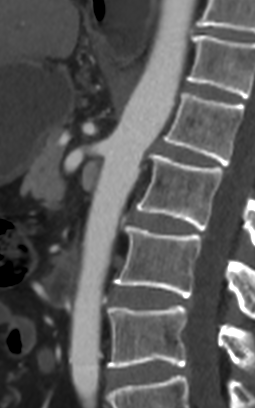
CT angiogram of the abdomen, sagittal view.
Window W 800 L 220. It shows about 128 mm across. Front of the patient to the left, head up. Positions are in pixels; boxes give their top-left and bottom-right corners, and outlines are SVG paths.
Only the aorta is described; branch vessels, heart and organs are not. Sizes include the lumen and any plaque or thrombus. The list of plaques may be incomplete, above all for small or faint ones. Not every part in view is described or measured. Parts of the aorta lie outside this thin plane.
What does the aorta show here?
Aorta from the descending thoracic part to the abdominal part outline M167 0H191L172 104L155 136L141 153L136 176L117 212L98 285L97 387H78L68 353L72 350L86 237L106 163L103 154L150 68L162 31Z: single lumen, without aneurysm or stenosis, greatest width here about 19 mm.